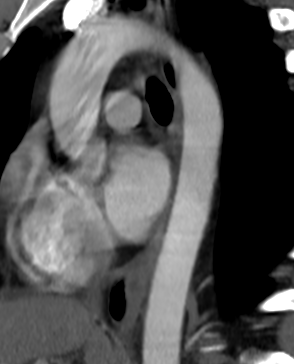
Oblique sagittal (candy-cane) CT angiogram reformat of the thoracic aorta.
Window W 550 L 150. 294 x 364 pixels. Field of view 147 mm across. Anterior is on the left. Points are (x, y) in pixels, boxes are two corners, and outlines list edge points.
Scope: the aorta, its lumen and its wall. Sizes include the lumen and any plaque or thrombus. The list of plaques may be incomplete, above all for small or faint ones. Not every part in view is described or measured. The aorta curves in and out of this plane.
Findings:
Aorta from the ascending part to the arch outline (101, 12) (109, 19) (118, 17) (140, 26) (152, 41) (124, 51) (112, 63) (89, 134) (58, 134) (74, 127) (54, 122) (78, 120) (52, 119) (52, 73) (77, 36) (80, 22): not aneurysmal, dissected or narrowed, up to about 24 mm wide on this picture.
Aorta from the descending thoracic part to the diaphragm outline (181, 53) (197, 69) (213, 92) (218, 106) (219, 131) (213, 155) (215, 158) (207, 197) (206, 218) (194, 253) (182, 307) (176, 362) (144, 363) (147, 311) (182, 169) (185, 109) (181, 93): normal, up to about 18 mm wide on this picture.
Summary:
No aneurysm, dissection or stenosis here.